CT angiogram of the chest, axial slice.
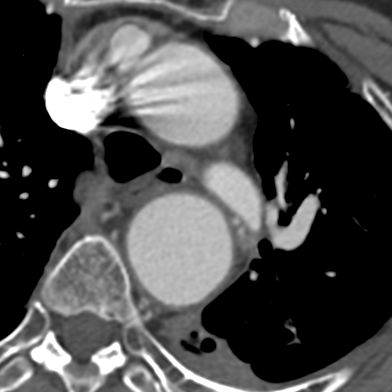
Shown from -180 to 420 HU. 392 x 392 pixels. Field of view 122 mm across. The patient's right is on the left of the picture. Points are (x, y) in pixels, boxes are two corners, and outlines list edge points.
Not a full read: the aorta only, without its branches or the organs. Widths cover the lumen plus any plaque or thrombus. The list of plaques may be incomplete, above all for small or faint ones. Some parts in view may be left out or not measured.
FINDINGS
Ascending aorta (109, 37)-(238, 146): no aneurysm, dissection or stenosis, short axis about 28 mm (oblique cut).
Descending aorta (127, 192)-(231, 305): mild dilatation, about 34 mm across.
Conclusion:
Mild dilatation of the descending aorta.